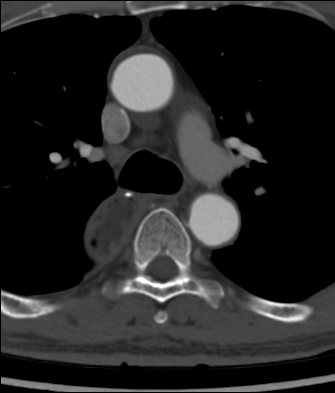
Axial CT angiography image of the chest.
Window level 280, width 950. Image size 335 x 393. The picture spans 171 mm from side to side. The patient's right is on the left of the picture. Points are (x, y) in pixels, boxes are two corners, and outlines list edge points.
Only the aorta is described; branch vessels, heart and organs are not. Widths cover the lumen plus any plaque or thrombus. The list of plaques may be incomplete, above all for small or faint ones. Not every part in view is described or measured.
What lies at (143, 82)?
Patent lumen of the ascending aorta.
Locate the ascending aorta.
(111, 54)-(172, 110).
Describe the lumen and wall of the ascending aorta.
Patent lumen: about 450 HU.
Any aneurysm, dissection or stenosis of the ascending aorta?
Single lumen, without aneurysm or stenosis.
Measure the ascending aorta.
Diameter about 31 mm.
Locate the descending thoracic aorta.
(189, 194)-(237, 244).
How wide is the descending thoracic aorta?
Diameter about 26 mm.
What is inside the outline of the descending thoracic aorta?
Patent lumen: about 430 HU.
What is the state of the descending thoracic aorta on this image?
Not aneurysmal, dissected or narrowed.